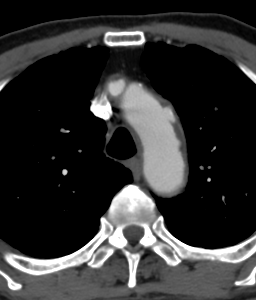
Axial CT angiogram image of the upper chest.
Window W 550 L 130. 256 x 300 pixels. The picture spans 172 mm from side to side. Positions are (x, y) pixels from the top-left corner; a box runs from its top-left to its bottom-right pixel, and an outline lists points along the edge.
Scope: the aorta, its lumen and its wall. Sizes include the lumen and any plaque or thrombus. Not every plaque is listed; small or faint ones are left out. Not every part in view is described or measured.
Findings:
Aortic arch outline (118, 81) (122, 81) (127, 85) (140, 84) (146, 93) (162, 99) (177, 121) (184, 150) (182, 178) (180, 183) (170, 191) (155, 189) (145, 175) (144, 145) (139, 133) (127, 118) (127, 112) (123, 107) (122, 98) (114, 93) (115, 84): single lumen, without aneurysm or stenosis, seen along its length, about 26 mm in width. Non-calcified wall material: outline (155, 97) (162, 99) (168, 106) (162, 107) (154, 98); outline (175, 120) (177, 121) (183, 141) (183, 158) (178, 150) (179, 141) (170, 123).
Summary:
No aneurysm, dissection or stenosis here. Non-calcified plaque or thrombus.